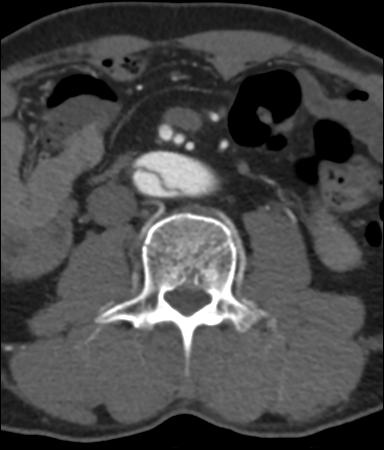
CT angiogram of the abdomen, axial slice.
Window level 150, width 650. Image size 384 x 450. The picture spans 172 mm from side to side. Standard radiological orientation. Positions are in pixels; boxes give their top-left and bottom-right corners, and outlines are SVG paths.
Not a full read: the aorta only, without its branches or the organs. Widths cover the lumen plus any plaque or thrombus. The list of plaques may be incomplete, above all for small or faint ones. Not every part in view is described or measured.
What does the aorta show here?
Abdominal aorta x1=134 y1=152 x2=212 y2=195: dissected, with a true and a false lumen, seen along its length, about 19 mm in width. True lumen: outline M137 171H144L159 182L165 195H159L158 191L157 194L144 192L135 183Z, about 350 HU. False lumen: outline M153 152L176 153L198 162L212 176L210 187L197 194H186L177 186H166L161 175L141 161L144 155Z, near 350 HU.